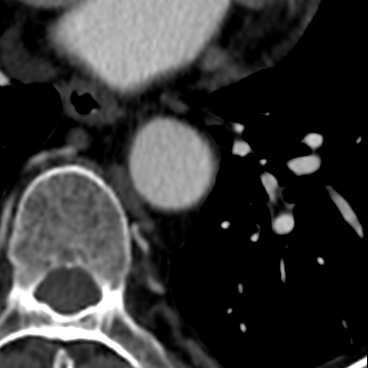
Axial CT angiogram image of the chest.
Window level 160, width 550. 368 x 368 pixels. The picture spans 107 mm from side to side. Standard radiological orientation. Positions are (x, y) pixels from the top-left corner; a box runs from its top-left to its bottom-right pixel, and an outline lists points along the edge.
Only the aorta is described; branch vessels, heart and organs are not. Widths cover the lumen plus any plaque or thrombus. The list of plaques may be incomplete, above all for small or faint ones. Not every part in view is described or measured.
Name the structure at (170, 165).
Patent lumen of the descending aorta.
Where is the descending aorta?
(131, 120)-(210, 206).
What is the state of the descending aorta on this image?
Single lumen, without aneurysm or stenosis.
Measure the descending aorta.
About 24 mm across.
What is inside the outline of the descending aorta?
Patent lumen: about 240 HU.